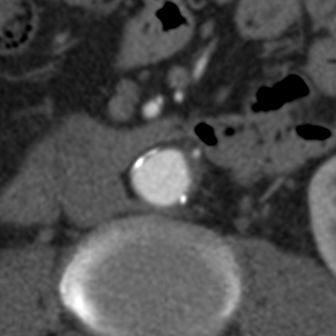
Axial CT angiography image of the abdomen.
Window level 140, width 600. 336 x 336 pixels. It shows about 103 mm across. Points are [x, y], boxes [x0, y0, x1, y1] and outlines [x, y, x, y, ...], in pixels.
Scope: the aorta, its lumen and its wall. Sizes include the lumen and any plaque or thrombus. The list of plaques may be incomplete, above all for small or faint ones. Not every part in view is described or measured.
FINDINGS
Abdominal aorta outline [163, 143, 183, 147, 195, 159, 201, 174, 197, 194, 174, 210, 148, 201, 132, 181, 134, 164]: single lumen, without aneurysm or stenosis, measuring 21 by 20 mm. Lumen: outline [164, 149, 179, 152, 190, 172, 192, 183, 183, 203, 156, 205, 134, 187, 132, 176, 139, 173, 143, 156]. Non-calcified wall material: outline [176, 145, 195, 159, 201, 174, 199, 190, 190, 200, 187, 191, 193, 183, 191, 172, 183, 155, 174, 148], on the left side, near 30 HU. Wall calcification: [139, 162], along the right anterior wall.
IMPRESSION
No aneurysm, dissection or stenosis here. Atherosclerosis, with calcified plaque and non-calcified plaque or thrombus.